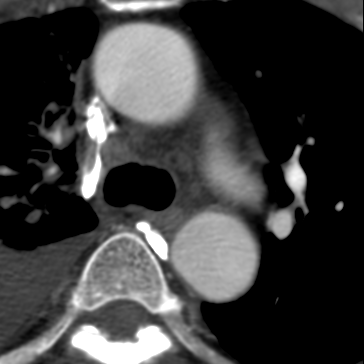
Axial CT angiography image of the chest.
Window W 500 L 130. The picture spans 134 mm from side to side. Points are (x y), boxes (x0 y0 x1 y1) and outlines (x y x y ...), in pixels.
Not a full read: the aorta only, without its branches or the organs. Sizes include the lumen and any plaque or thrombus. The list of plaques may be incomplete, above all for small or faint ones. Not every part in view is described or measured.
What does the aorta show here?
Ascending aorta (94 23 196 122): borderline calibre; not dissected or narrowed, about 38 mm across.
Descending thoracic aorta (170 212 256 300): mild dilatation, diameter about 32 mm.